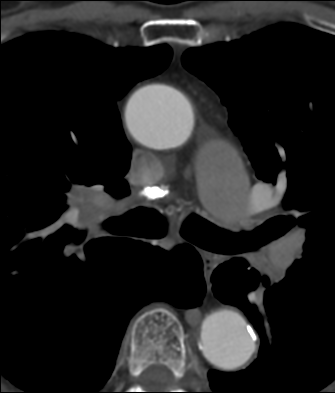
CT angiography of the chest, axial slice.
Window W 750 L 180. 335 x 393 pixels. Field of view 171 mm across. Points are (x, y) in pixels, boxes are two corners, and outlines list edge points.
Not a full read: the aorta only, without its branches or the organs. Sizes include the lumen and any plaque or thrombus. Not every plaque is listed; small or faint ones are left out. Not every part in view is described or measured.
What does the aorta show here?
Ascending aorta (124, 84)-(194, 148): slightly wide (borderline), with no dissection or stenosis, 37 x 33 mm. Lumen: about 310 HU.
Descending aorta (197, 309)-(258, 368): wider than usual, diameter about 31 mm. Wall calcification: (253, 334), on the left side.